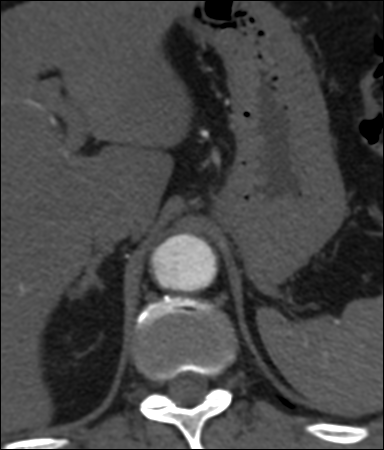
CT angiogram of the aorta, axial slice.
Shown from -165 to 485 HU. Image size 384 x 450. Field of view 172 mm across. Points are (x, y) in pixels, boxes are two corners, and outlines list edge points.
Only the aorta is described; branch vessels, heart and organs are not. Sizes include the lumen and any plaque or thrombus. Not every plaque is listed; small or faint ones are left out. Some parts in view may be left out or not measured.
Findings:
Aorta (153, 234)-(213, 290): mild dilatation, measuring 28 by 26 mm.
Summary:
Mild dilatation of the aorta.